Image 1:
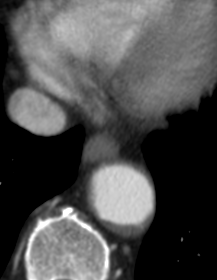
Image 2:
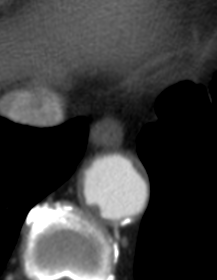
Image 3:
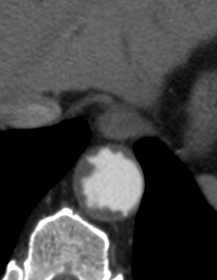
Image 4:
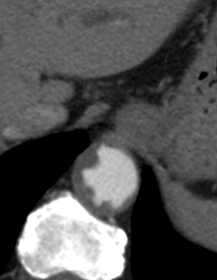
Axial CT angiogram series of the aorta from top to bottom.
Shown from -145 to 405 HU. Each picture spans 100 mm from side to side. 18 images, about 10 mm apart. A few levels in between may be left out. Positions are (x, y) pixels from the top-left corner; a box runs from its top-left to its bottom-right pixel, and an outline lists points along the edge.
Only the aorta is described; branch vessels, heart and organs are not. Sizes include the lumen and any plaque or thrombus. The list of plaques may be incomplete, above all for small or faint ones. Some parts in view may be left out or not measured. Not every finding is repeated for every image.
Image 2. Descending aorta (78, 152)-(148, 223): mildly dilated, measuring 33 by 33 mm. Lumen: (123, 189). Non-calcified wall material: (94, 210), along the right posterior wall; (139, 169), on the left anterior side. Calcified plaque: (125, 221), along the posterior wall.
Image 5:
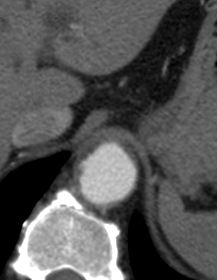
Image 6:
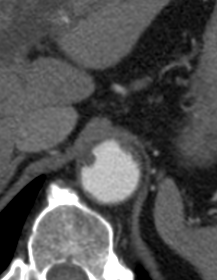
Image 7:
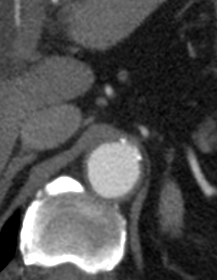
Image 5. Aorta (72, 141)-(134, 204): mildly dilated, 31 x 27 mm. Lumen: (108, 175). Non-calcified wall material: (82, 156), on the right anterior side.
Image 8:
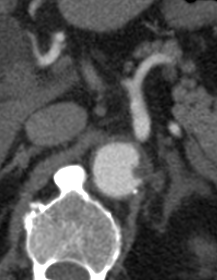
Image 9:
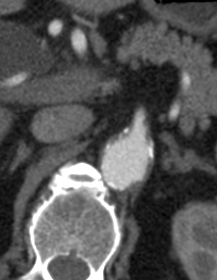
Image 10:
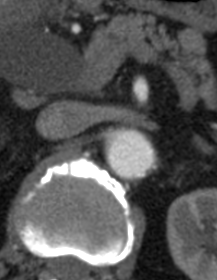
Image 10. Abdominal aorta (110, 132)-(152, 176): not aneurysmal, dissected or narrowed, 22 x 19 mm.
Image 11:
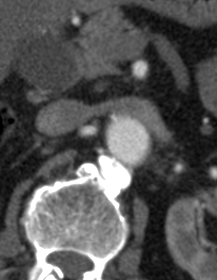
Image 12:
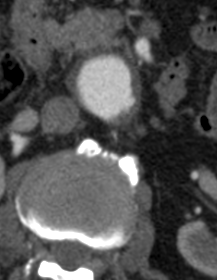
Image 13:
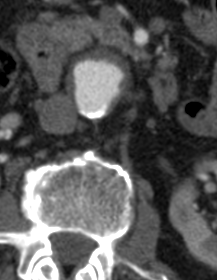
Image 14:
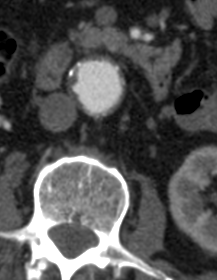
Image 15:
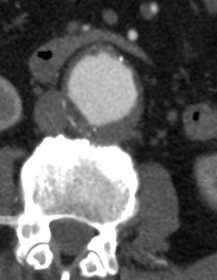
Image 15. Abdominal aorta (59, 54)-(141, 140): aneurysmal, about 38 mm across. Lumen: (102, 88), on the anterior side. Non-calcified wall material: (112, 129), on the posterior side.
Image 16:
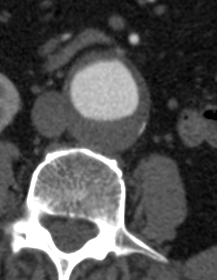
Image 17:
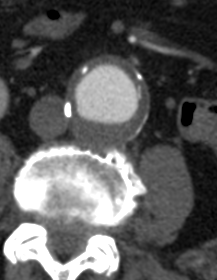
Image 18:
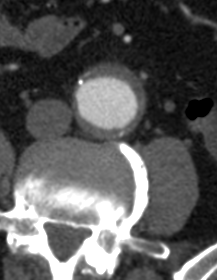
Image 18. Abdominal aorta (74, 65)-(144, 135): aneurysmal, 33 x 33 mm. Lumen: (107, 102). Non-calcified wall material: (114, 72), on the anterior side; (114, 131), on the posterior side.
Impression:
Aneurysm of the abdominal aorta, seen from images 12 to 18, widest on image 17 (short axis about 40 mm). Mild dilatation of the descending aorta, seen from images 1 to 8. Calcified plaque and non-calcified plaque or thrombus.